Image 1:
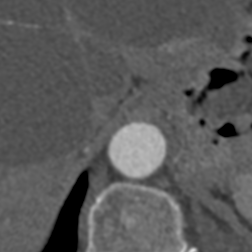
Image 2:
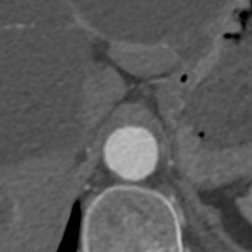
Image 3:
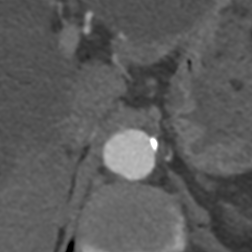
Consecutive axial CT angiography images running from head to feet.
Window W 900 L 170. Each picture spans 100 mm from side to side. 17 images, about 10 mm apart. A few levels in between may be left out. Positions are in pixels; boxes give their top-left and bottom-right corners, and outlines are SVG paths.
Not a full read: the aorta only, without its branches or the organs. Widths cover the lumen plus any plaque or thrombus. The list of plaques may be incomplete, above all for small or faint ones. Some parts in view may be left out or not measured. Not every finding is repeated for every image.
Image 2. Aorta x1=104 y1=126 x2=157 y2=179: not aneurysmal, dissected or narrowed, 22 x 21 mm.
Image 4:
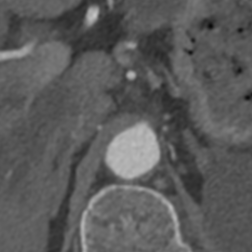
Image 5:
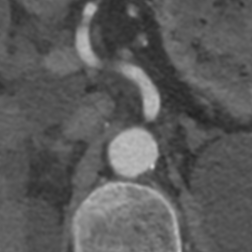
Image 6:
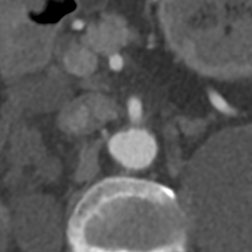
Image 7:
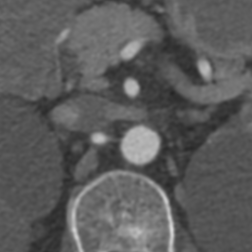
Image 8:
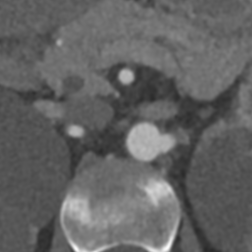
Image 7. Aorta x1=123 y1=126 x2=159 y2=162: no aneurysm, dissection or stenosis, measuring 15 by 14 mm.
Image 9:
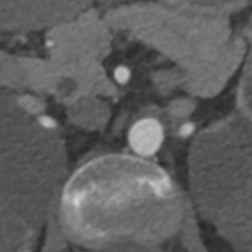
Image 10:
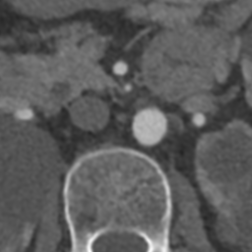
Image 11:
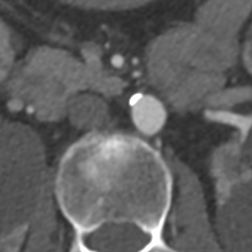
Image 9. Abdominal aorta x1=129 y1=119 x2=162 y2=155: single lumen, without aneurysm or stenosis, diameter about 14 mm.
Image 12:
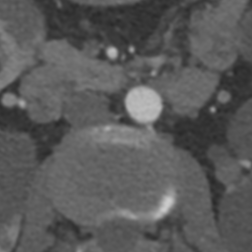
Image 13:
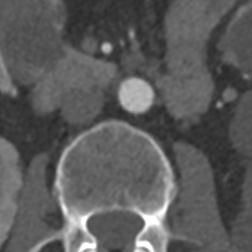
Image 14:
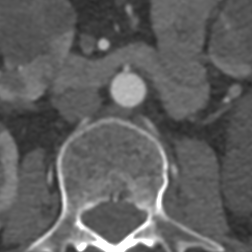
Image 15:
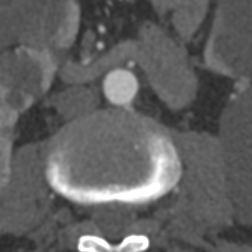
Image 13. Abdominal aorta x1=119 y1=79 x2=152 y2=111: not aneurysmal, dissected or narrowed, diameter about 13 mm.
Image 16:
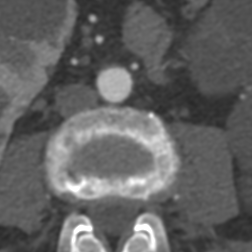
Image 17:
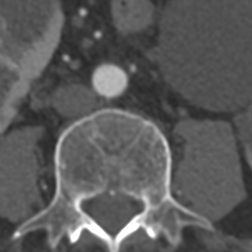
Image 17. Abdominal aorta x1=94 y1=65 x2=125 y2=96: single lumen, without aneurysm or stenosis, diameter about 13 mm.
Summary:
No aneurysm, dissection or stenosis on these images. Atherosclerosis, with aortic wall calcification.